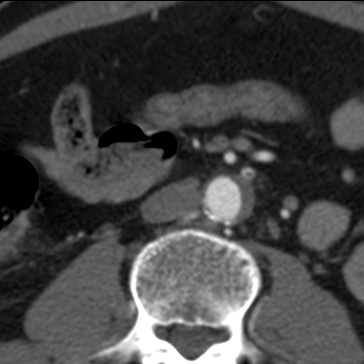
Transverse CT angiogram image through the abdomen.
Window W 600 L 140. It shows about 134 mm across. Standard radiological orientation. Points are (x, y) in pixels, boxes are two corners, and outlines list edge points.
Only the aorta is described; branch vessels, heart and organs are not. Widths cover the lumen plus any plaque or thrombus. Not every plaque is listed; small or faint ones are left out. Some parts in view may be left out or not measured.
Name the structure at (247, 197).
Wall thickening in the abdominal aorta.
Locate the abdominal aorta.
(202, 173)-(254, 223).
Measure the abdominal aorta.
20 x 19 mm.
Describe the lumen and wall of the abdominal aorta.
Contrast-filled lumen: (223, 197), 55% of the cross-section. Wall thickening: (247, 197), on the left side.
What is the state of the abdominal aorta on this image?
Non-enhancing thickening of the wall.